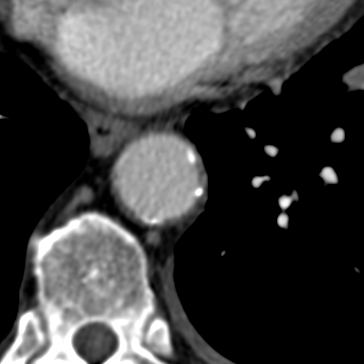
Transverse CT angiography image through the chest.
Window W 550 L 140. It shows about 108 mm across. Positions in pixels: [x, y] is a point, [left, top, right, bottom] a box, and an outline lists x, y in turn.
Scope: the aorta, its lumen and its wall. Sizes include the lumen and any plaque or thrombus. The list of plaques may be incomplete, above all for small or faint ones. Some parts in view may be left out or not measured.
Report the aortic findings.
Descending thoracic aorta [113, 135, 205, 228]: single lumen, without aneurysm or stenosis, diameter about 28 mm. Contrast-filled lumen: outline [150, 135, 177, 137, 188, 146, 184, 153, 196, 165, 199, 184, 193, 190, 195, 199, 177, 217, 130, 208, 115, 185, 115, 165, 120, 156, 134, 142]. Non-calcified wall material: [172, 222], on the left posterior side. Wall calcification: [191, 158], on the left anterior side; [198, 192], along the left wall.